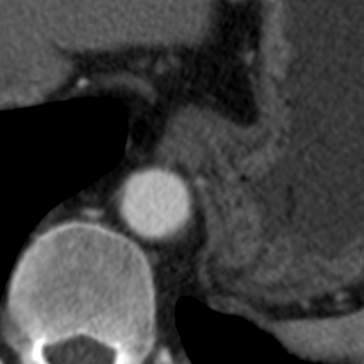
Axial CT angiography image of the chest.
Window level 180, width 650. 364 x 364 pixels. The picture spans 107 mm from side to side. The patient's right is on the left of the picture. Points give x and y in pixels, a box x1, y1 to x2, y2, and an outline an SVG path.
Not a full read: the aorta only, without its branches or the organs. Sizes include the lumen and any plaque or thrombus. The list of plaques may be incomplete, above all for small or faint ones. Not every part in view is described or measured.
Findings:
Descending thoracic aorta outline M150 168H166L173 173L185 185L190 201L185 220L174 231L157 238L139 234L122 215L124 185L132 175Z: not aneurysmal, dissected or narrowed, 20 x 20 mm. Patent lumen: near 300 HU.
Impression:
No aneurysm, dissection or stenosis here.